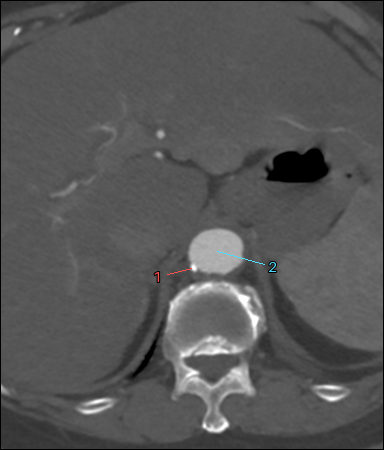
CT angiogram of the aorta, axial slice.
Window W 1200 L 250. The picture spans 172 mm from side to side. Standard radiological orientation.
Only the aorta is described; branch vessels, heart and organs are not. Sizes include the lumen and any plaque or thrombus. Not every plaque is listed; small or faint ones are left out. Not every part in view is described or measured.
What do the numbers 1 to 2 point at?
1. Calcified plaque in the aorta.
2. Lumen of the aorta.
No aneurysm, dissection or stenosis here. Calcified plaque.